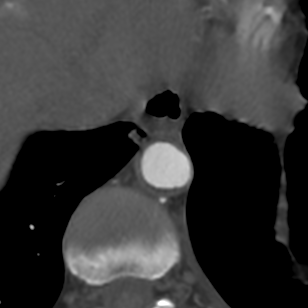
Transverse CT angiography image through the aorta.
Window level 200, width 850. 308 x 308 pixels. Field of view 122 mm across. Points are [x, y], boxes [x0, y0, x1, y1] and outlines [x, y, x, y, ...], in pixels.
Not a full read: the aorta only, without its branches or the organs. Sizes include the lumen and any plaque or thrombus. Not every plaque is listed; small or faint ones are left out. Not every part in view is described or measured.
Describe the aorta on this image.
Aorta: [140, 143, 190, 194]
- finding: no aneurysm, dissection or stenosis
- size: about 20 mm across
- patent lumen: near 410 HU
- non-calcified plaque or thrombus: outline [143, 179, 155, 187, 174, 191, 168, 194, 150, 191, 142, 183], along the posterior wall, near 20 HU